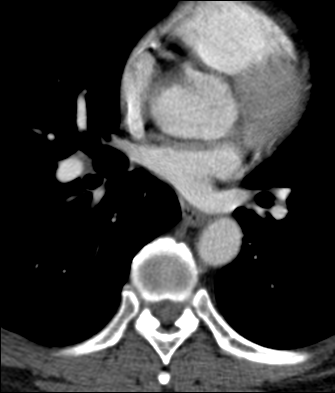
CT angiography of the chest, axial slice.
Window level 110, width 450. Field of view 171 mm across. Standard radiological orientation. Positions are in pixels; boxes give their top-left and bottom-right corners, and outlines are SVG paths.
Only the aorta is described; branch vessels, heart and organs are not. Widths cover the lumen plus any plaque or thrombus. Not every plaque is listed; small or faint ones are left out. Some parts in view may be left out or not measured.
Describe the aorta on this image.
Descending aorta: outline M220 219H228L236 225L239 231V244L235 257L228 264L211 266L205 264L198 257L195 240L204 227Z
- finding: single lumen, without aneurysm or stenosis
- size: 26 x 22 mm
- non-calcified plaque or thrombus: (x=198, y=241), along the right wall, near 80 HU